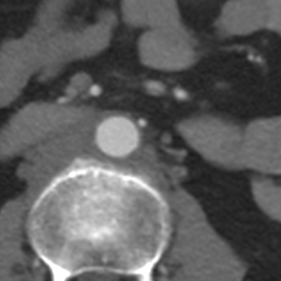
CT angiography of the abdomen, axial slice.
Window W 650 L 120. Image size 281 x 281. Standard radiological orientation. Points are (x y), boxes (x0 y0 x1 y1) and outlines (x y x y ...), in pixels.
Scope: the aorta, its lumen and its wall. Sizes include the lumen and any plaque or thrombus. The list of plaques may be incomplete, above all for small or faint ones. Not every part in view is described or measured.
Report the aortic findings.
[{"segment": "abdominal aorta", "location": "(95 115 138 158)", "finding": "not aneurysmal, dissected or narrowed"}]